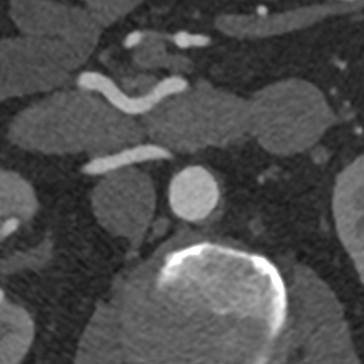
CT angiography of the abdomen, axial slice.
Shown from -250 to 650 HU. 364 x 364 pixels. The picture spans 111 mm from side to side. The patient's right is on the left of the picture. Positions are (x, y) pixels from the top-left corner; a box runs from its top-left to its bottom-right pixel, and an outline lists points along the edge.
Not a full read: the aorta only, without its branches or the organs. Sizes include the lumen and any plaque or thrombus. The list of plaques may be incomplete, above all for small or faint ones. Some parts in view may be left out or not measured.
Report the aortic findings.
Abdominal aorta (169, 166)-(218, 220): not aneurysmal, dissected or narrowed, 17 x 15 mm.